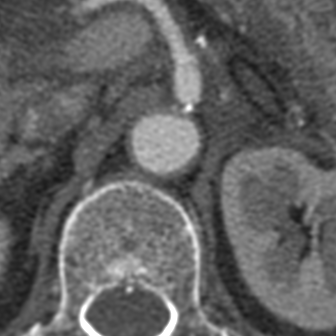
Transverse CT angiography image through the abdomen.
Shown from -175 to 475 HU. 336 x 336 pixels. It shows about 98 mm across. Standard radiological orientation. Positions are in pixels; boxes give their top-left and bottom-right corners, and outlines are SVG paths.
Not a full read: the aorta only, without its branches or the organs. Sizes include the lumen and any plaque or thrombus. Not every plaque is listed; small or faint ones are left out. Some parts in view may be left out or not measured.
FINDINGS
Abdominal aorta outline M173 103H184L190 109V118L199 131V150L180 169L152 173L143 169L131 152V129L141 117L164 112Z: no aneurysm, dissection or stenosis, diameter about 20 mm. Contrast-filled lumen: near 260 HU.
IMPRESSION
No aneurysm, dissection or stenosis here.